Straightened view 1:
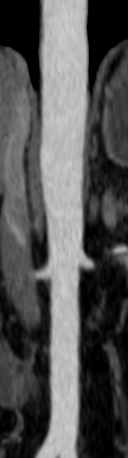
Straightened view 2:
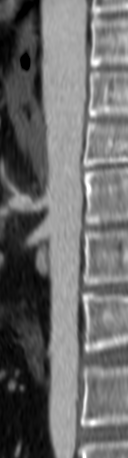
CT angiogram: the aorta straightened along its center line, two perpendicular views.
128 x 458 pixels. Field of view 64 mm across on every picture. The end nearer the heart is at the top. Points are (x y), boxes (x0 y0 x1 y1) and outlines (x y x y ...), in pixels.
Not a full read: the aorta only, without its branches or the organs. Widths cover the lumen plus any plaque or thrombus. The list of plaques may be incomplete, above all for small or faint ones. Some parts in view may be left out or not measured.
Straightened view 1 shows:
Aorta from the descending thoracic part to the abdominal part (38 0 87 457): no aneurysm, dissection or stenosis, up to about 22 mm wide on this picture.
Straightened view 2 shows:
Aorta from the descending thoracic part to the abdominal part (42 0 86 457): not aneurysmal, dissected or narrowed, greatest width here about 22 mm.
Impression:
No aneurysm, dissection or stenosis here.